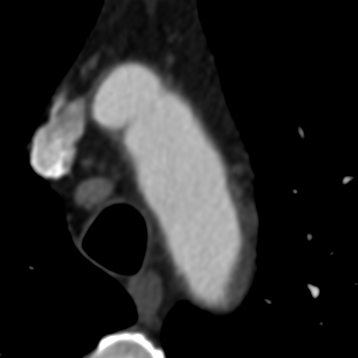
Axial CT angiogram image of the upper chest.
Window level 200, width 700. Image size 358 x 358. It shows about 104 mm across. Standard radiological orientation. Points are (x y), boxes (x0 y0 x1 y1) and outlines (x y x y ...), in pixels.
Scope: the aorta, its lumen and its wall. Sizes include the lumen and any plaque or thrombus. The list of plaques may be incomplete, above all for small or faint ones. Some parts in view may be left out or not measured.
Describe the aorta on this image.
Aortic arch: outline (125 65 139 65 151 72 160 89 174 95 190 111 222 171 255 209 257 248 250 278 241 298 231 308 208 308 196 303 180 285 173 250 161 219 141 186 136 158 122 132 95 117 99 89)
- finding: not aneurysmal, dissected or narrowed
- size: seen along its length, about 26 mm in width
- non-calcified wall material: outline (228 179 255 209 257 248 241 298 231 308 208 308 187 294 179 277 186 275 190 287 204 302 223 294 240 245 235 211 226 190)